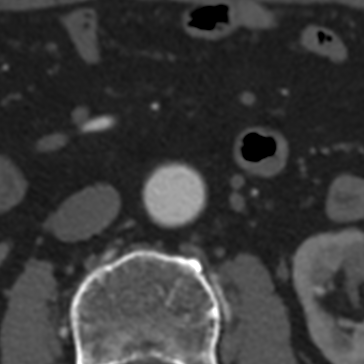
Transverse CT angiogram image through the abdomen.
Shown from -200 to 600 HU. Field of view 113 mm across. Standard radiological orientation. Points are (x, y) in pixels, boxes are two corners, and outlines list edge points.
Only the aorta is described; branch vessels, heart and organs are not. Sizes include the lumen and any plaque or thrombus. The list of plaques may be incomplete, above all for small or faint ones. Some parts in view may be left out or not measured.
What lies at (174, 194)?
Contrast-filled lumen of the abdominal aorta.
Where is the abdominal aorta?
(146, 167)-(201, 222).
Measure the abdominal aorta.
18 x 17 mm.
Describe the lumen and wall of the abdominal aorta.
Contrast-filled lumen: near 310 HU.
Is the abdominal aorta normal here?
Not aneurysmal, dissected or narrowed.